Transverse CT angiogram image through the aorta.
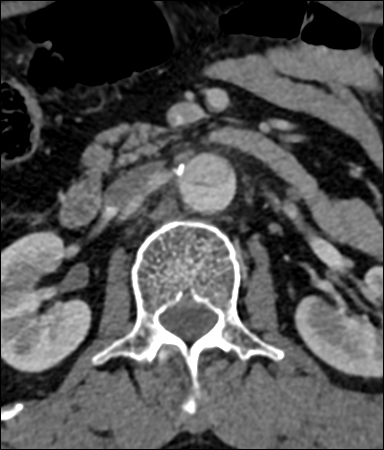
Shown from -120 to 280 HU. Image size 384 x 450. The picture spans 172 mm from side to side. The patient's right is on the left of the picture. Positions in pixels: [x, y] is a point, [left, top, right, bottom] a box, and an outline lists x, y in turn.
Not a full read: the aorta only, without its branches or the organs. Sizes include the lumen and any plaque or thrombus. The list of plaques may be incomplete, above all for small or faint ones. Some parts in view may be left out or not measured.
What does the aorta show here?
Aorta: [177, 155, 234, 210]
- finding: dissection, with two lumens
- size: 26 x 24 mm
- true lumen: outline [201, 155, 212, 155, 223, 161, 229, 170, 227, 176, 218, 183, 183, 176, 185, 165], along the anterior wall
- false lumen: [218, 196], along the posterior wall, near 150 HU